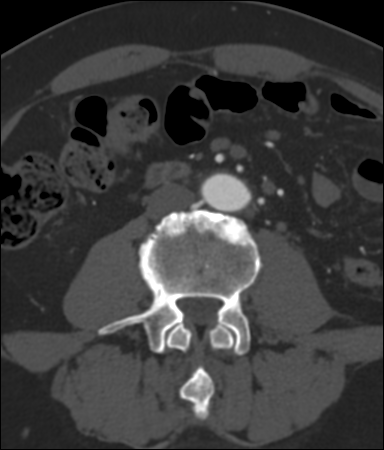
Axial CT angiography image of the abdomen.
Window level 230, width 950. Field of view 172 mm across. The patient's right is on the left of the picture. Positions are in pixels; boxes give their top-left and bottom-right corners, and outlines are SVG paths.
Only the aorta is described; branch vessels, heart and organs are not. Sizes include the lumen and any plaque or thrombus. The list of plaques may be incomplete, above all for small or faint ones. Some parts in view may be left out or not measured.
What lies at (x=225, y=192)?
Contrast-filled lumen of the abdominal aorta.
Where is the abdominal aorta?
x1=201 y1=174 x2=249 y2=210.
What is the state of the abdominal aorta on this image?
Normal.
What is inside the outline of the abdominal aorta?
Contrast-filled lumen: near 420 HU.
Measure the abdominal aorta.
Short axis about 16 mm (oblique cut).